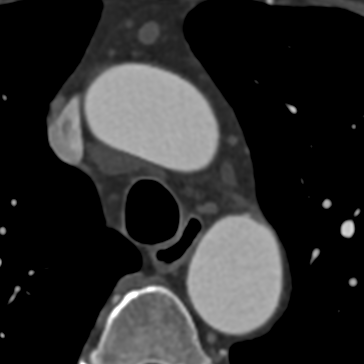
CT angiogram of the chest, axial slice.
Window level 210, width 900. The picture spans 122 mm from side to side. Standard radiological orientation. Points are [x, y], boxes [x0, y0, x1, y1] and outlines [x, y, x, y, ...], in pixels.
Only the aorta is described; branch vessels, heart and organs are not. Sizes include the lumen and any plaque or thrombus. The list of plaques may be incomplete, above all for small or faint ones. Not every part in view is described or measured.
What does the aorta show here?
Ascending aorta: [86, 65, 215, 168]
- finding: single lumen, without aneurysm or stenosis
- size: short axis about 30 mm (oblique cut)
- patent lumen: near 350 HU
Descending aorta: [188, 213, 279, 332]
- finding: mildly dilated
- size: about 31 mm wide, cut at a slant